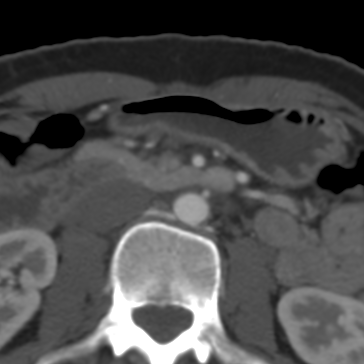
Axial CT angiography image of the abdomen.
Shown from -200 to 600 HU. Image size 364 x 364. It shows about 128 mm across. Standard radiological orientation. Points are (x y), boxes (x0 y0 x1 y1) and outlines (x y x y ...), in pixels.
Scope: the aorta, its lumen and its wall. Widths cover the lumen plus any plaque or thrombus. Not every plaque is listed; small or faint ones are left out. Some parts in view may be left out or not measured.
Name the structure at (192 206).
Lumen of the abdominal aorta.
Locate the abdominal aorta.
(175 196 205 222).
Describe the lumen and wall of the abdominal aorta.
Lumen: (192 206), about 310 HU.
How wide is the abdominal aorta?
11 x 10 mm.
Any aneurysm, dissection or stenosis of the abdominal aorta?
No aneurysm, dissection or stenosis.